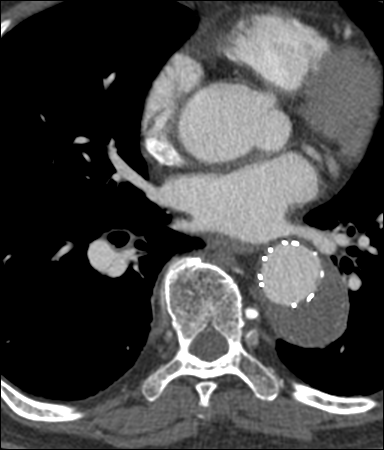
Transverse CT angiography image through the chest.
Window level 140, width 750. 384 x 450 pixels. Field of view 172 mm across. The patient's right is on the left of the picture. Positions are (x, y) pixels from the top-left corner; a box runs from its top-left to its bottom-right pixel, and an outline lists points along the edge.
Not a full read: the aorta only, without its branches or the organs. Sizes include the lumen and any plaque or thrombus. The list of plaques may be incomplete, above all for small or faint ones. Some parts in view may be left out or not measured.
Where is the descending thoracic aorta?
(252, 240)-(347, 344).
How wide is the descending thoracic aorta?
Measuring 49 by 38 mm.
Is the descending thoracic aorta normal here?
Dissected segment.
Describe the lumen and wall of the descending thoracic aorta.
True lumen: (290, 274), on the right anterior side. Non-calcified wall material: outline (320, 257) (344, 282) (347, 291) (347, 304) (341, 306) (344, 323) (325, 342) (300, 344) (276, 329) (252, 291) (252, 276) (259, 280) (257, 285) (272, 303) (297, 308) (302, 301) (308, 303) (318, 290), on the left posterior side. Bright stent struts ring the lumen.